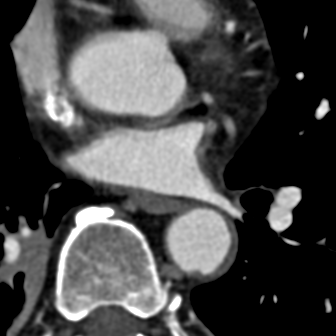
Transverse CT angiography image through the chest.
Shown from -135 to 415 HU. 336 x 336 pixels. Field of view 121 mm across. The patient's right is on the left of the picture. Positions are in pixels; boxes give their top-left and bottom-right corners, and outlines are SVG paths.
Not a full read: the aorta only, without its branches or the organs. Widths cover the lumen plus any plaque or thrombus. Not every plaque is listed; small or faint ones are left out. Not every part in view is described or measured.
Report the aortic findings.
[{"segment": "proximal ascending aorta", "location": "x1=71 y1=33 x2=183 y2=114", "finding": "single lumen, without aneurysm or stenosis", "size": "short axis about 30 mm (oblique cut)"},
{"segment": "descending aorta", "location": "x1=170 y1=210 x2=237 y2=279", "finding": "single lumen, without aneurysm or stenosis", "size": "diameter about 25 mm", "lumen": "(x=199, y=240)", "non-calcified plaque or thrombus": "(x=228, y=259), along the left posterior wall, about 40 HU"}]